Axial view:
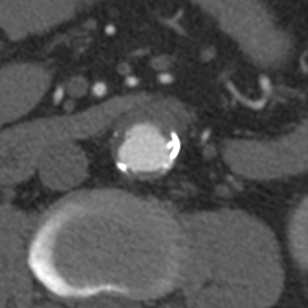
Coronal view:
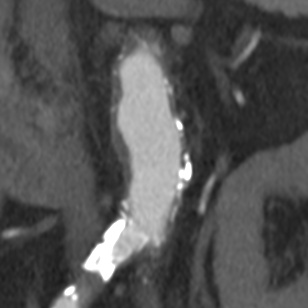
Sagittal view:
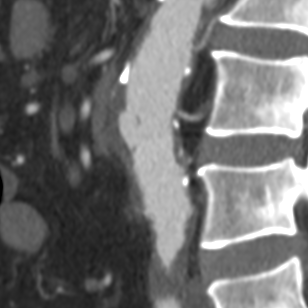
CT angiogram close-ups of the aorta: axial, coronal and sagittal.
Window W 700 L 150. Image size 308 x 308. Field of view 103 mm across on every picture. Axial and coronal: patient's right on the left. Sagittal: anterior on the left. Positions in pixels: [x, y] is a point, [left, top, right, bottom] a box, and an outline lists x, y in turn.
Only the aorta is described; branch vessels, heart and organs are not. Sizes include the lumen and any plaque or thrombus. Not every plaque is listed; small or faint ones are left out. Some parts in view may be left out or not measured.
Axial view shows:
Abdominal aorta [110, 111, 179, 179]: non-enhancing wall thickening beside the lumen, about 23 mm across. Contrast-filled lumen: outline [135, 125, 151, 125, 163, 138, 167, 151, 165, 162, 158, 170, 133, 168, 131, 164, 119, 161, 118, 149], taking 45% of the vessel's area. Wall thickening: [116, 143], on the right side; [146, 174], on the posterior side; outline [140, 111, 157, 113, 167, 119, 170, 122, 167, 133, 160, 135, 151, 124, 126, 124, 122, 132, 117, 130, 122, 119], along the anterior wall. Wall calcification: [122, 166], along the right posterior wall; [176, 148], on the left side.
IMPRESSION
Non-enhancing wall thickening of the abdominal aorta. Calcified plaque.